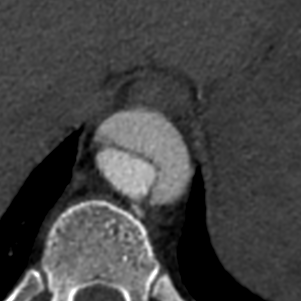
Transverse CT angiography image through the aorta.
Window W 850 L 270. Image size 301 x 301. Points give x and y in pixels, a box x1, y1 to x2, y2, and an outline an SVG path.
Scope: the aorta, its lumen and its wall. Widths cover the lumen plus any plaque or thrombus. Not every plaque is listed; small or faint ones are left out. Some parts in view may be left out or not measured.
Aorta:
Aorta outline M139 106L162 113L186 146L190 176L171 202H132L113 188L97 167L95 136L99 125L114 113Z: dissection. True lumen: outline M104 148L127 152L147 169L153 187L141 186L138 190L143 196L139 201L113 188L108 175L97 167V153Z, on the right posterior side. False lumen: outline M139 106L162 113L186 146L190 176L171 202H157V190L144 163L116 147L114 142L111 147H105L96 139L99 125L106 118Z, on the left anterior side, near 330 HU.
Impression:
Dissection of the aorta.